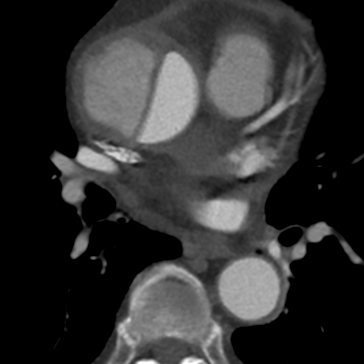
Transverse CT angiogram image through the chest.
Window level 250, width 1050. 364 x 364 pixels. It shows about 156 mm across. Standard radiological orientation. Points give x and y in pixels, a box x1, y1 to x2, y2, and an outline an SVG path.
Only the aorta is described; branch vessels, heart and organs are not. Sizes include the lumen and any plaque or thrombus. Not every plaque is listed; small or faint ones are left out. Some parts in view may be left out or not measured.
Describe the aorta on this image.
Ascending aorta x1=81 y1=31 x2=198 y2=143: dissection, measuring 53 by 44 mm. True lumen: (x=175, y=99), on the left posterior side. False lumen: outline M125 38L150 50L155 60L141 115L131 138H126L112 125L92 118L84 105V78L88 64H97L98 58L109 50V45L122 42Z, along the right wall, about 250 HU. Non-calcified plaque or thrombus: outline M121 31L150 34L170 50L156 75L150 111L139 132L135 129L145 105L156 61L154 53L124 37L109 44L97 63H85L96 44Z, along the anterior wall.
Descending aorta x1=220 y1=258 x2=278 y2=319: single lumen, without aneurysm or stenosis, diameter about 26 mm. Contrast-filled lumen: about 410 HU.
Stanford type A dissection, since it involves the ascending aorta.